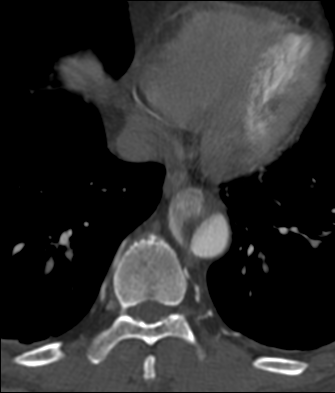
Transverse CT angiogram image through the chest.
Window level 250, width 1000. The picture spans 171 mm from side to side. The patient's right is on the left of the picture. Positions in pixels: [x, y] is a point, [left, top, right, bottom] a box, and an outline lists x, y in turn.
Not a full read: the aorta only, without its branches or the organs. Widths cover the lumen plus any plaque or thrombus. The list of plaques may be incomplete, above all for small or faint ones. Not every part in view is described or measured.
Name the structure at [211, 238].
True lumen of the descending thoracic aorta.
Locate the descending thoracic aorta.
[170, 189, 227, 256].
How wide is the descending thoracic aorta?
Short axis about 27 mm (oblique cut).
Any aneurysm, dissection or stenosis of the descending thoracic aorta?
Dissection.
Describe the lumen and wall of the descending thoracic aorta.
True lumen: [211, 238], along the left posterior wall. False lumen: outline [190, 189, 196, 189, 201, 194, 199, 198, 201, 207, 181, 222, 176, 236, 170, 225, 170, 206, 179, 193], along the right anterior wall, about 190 HU. Non-calcified wall material: outline [203, 193, 211, 195, 219, 202, 223, 214, 212, 215, 205, 220, 195, 231, 190, 245, 187, 245, 182, 240, 179, 229, 189, 215, 200, 210, 202, 207, 200, 198], near 20 HU.